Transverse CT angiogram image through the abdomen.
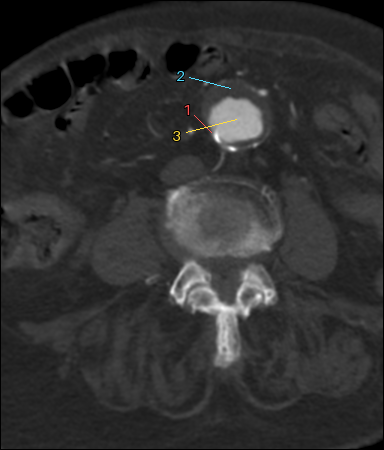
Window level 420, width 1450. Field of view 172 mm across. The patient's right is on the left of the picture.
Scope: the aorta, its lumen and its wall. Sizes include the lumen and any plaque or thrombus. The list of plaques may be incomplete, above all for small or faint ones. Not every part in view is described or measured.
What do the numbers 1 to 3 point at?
1. Calcified plaque in the abdominal aorta.
2. Non-calcified wall material in the abdominal aorta.
3. Contrast-filled lumen of the abdominal aorta.
Aneurysm of the abdominal aorta. Calcified plaque and non-calcified plaque or thrombus.